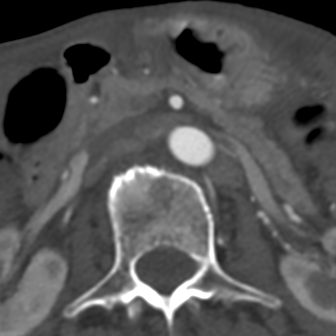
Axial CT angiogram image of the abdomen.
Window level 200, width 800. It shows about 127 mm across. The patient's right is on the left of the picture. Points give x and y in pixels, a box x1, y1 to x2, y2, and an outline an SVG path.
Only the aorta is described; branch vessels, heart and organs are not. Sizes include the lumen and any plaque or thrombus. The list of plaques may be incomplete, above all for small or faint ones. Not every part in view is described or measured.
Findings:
Abdominal aorta x1=170 y1=127 x2=211 y2=162: no aneurysm, dissection or stenosis, short axis about 13 mm (oblique cut).
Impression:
No aneurysm, dissection or stenosis here.